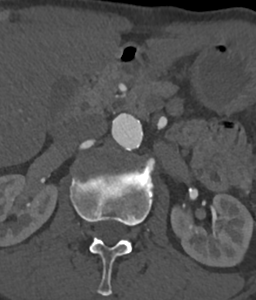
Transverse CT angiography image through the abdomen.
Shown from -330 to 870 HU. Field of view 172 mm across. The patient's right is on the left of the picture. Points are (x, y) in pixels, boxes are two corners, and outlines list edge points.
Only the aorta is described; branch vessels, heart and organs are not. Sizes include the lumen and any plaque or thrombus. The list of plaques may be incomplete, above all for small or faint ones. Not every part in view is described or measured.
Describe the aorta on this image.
Abdominal aorta outline (121, 113) (132, 115) (138, 119) (142, 125) (143, 135) (137, 148) (126, 150) (112, 136) (111, 121): no aneurysm, dissection or stenosis, about 24 mm across. Calcified plaque: (128, 148), on the posterior side; (137, 145), along the left posterior wall.